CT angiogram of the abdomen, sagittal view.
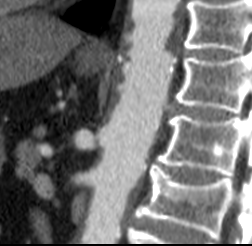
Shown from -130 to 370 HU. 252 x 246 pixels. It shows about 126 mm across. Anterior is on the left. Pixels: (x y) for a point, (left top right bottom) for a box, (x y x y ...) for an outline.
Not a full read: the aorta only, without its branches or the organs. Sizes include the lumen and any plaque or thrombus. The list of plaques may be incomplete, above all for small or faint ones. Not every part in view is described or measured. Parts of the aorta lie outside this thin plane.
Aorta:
Aorta from the descending thoracic part to the abdominal part outline (133 0 179 0 180 30 166 107 121 235 114 243 72 243 96 189 93 173 105 150 97 136 114 95 117 51 125 19 132 17): wider than usual in the abdominal part, greatest width here about 28 mm. Contrast-filled lumen: (129 136). Non-calcified plaque or thrombus: outline (117 71 124 73 125 80 122 85 118 86 121 91 120 100 113 109 108 124 104 125 106 112 110 107 109 101 114 95 112 88 117 82 115 80); outline (126 18 132 18 135 24 132 34 128 36 133 45 128 54 130 60 118 65 117 62 124 57 119 50); outline (177 6 180 8 180 30 176 39 176 54 171 55 163 48 172 27 172 13). Calcified plaque: (171 69).
Impression:
Mild dilatation of the abdominal aorta. Atherosclerosis, with calcified and non-calcified wall material.